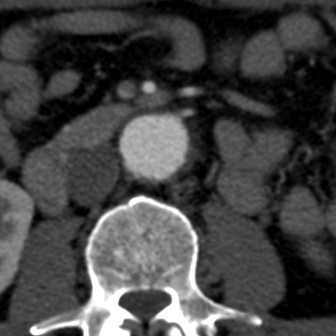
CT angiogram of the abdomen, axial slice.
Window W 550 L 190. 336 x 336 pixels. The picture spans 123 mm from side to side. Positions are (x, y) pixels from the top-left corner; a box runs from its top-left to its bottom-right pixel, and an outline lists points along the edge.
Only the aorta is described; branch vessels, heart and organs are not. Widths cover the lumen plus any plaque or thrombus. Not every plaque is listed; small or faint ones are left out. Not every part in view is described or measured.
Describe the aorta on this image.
Abdominal aorta: (120, 108)-(194, 182)
- finding: aneurysm
- size: measuring 28 by 28 mm
- patent lumen: (154, 144), near 280 HU
- non-calcified wall material: (156, 111), on the anterior side; (190, 150), along the left wall